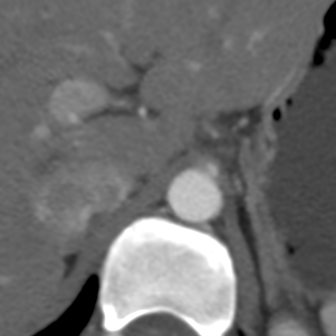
Axial CT angiography image of the aorta.
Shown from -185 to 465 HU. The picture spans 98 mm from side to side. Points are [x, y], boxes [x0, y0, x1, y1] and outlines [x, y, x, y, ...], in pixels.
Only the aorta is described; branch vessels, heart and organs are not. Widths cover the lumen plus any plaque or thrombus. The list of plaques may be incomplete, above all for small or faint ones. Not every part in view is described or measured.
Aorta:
Aorta [169, 172, 219, 220]: no aneurysm, dissection or stenosis, measuring 15 by 14 mm.
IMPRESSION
No aneurysm, dissection or stenosis here.